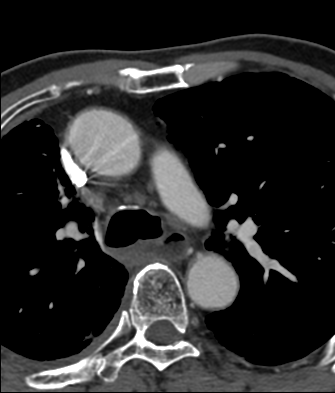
CT angiogram of the chest, axial slice.
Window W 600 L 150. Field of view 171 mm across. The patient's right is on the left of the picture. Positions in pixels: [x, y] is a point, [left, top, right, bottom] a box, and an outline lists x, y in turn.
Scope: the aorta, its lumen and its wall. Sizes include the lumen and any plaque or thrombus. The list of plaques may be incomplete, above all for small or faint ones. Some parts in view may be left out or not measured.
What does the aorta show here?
Ascending aorta outline [91, 110, 105, 110, 117, 114, 126, 119, 137, 133, 139, 159, 129, 172, 122, 175, 100, 175, 87, 168, 66, 143, 68, 127, 81, 113]: single lumen, without dissection or stenosis; this cut does not show the true width, short axis about 32 mm (oblique cut).
Descending thoracic aorta outline [200, 255, 215, 255, 222, 258, 236, 276, 235, 295, 222, 307, 203, 307, 191, 299, 187, 289, 186, 270, 190, 262]: single lumen, without aneurysm or stenosis, about 27 mm across.